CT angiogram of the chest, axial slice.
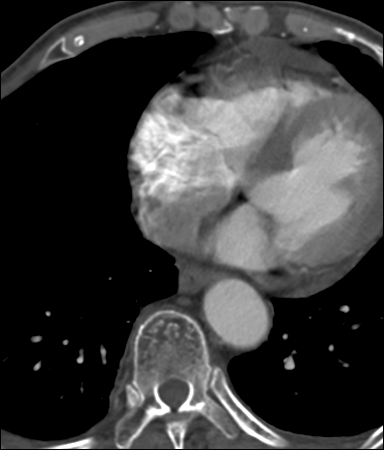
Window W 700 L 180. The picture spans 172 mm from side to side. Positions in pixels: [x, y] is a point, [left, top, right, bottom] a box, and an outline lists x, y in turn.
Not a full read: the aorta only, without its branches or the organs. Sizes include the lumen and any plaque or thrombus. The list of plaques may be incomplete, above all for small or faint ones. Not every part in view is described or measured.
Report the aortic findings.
Descending aorta outline [223, 281, 241, 281, 258, 291, 270, 304, 272, 327, 267, 337, 254, 348, 231, 350, 222, 345, 210, 332, 206, 297, 215, 285]: single lumen, without aneurysm or stenosis, short axis about 29 mm (oblique cut). Contrast-filled lumen: about 280 HU. Non-calcified plaque or thrombus: outline [210, 328, 213, 328, 225, 342, 239, 345, 241, 350, 226, 348, 213, 336], along the right posterior wall; outline [260, 296, 267, 300, 272, 309, 272, 327, 266, 338, 263, 338, 263, 334, 267, 327, 267, 312], on the left side.